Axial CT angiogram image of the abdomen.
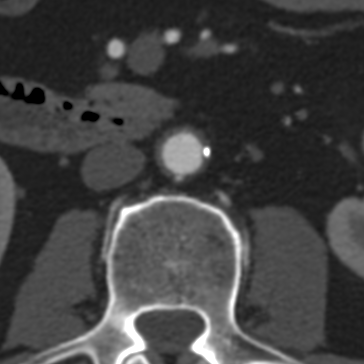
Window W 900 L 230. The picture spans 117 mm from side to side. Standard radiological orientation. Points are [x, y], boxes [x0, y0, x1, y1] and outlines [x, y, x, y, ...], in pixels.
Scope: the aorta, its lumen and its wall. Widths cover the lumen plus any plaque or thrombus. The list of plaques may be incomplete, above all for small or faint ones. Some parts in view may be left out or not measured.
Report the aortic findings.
Abdominal aorta: outline [179, 132, 191, 132, 210, 147, 210, 155, 192, 173, 184, 175, 176, 175, 163, 160, 163, 144]
- finding: single lumen, without aneurysm or stenosis
- size: 15 x 14 mm
- contrast-filled lumen: near 380 HU
- wall calcification: [206, 151], along the left wall